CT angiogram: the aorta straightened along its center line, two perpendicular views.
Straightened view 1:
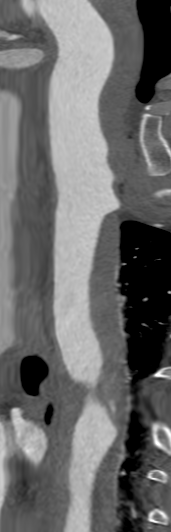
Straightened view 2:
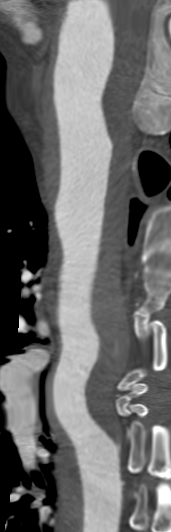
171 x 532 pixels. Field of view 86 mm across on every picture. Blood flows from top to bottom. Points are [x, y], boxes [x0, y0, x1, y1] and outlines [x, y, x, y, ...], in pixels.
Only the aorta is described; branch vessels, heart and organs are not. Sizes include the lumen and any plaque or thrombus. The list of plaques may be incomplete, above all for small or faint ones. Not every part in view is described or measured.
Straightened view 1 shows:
Aorta from the ascending part to the descending thoracic part [48, 3, 137, 531]: non-enhancing wall thickening beside a narrowed lumen, greatest width here about 39 mm. Patent lumen: outline [87, 3, 113, 40, 98, 116, 119, 201, 100, 223, 88, 281, 90, 319, 103, 358, 94, 388, 71, 378, 55, 336, 58, 192, 48, 119, 58, 57, 53, 33]; outline [88, 394, 94, 395, 105, 407, 117, 431, 112, 444, 94, 472, 90, 493, 90, 531, 64, 531, 70, 505, 68, 468, 71, 457, 71, 440, 74, 425, 83, 411, 86, 404, 85, 396]. Wall thickening: outline [65, 372, 82, 387, 84, 397, 76, 404, 71, 420, 67, 473, 59, 477, 57, 471, 59, 461, 53, 452, 56, 444, 54, 429, 60, 409, 56, 396, 57, 388, 64, 380, 62, 374]; outline [110, 214, 117, 251, 114, 293, 123, 332, 120, 355, 130, 381, 124, 391, 126, 402, 115, 400, 112, 394, 98, 397, 94, 391, 105, 359, 92, 320, 90, 277, 101, 223]; outline [116, 60, 137, 68, 133, 88, 126, 99, 124, 108, 126, 110, 122, 114, 122, 137, 127, 149, 121, 159, 124, 169, 121, 176, 115, 174, 110, 160, 112, 145, 104, 136, 99, 107, 100, 99, 106, 91, 105, 84].
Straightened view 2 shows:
Aorta from the ascending part to the descending thoracic part [37, 0, 143, 531]: non-enhancing thickening of the wall that narrows the lumen, up to about 42 mm wide on this picture. Patent lumen: [80, 86]. Wall thickening: [67, 520]; [109, 307].
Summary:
Non-enhancing wall thickening of the ascending aorta, aortic arch and descending aorta.